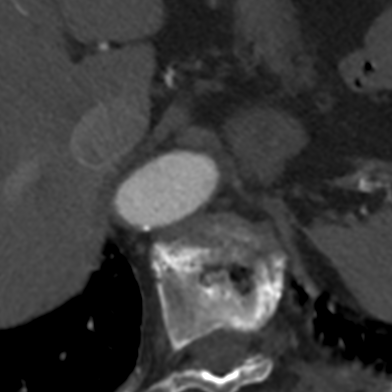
Axial CT angiography image of the aorta.
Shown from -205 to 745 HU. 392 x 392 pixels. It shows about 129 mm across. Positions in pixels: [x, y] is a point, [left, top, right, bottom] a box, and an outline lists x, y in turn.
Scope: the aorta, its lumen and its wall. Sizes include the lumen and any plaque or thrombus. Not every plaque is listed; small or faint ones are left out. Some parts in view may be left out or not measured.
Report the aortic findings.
Aorta [113, 150, 217, 229]: no aneurysm, dissection or stenosis, short axis about 22 mm (oblique cut).